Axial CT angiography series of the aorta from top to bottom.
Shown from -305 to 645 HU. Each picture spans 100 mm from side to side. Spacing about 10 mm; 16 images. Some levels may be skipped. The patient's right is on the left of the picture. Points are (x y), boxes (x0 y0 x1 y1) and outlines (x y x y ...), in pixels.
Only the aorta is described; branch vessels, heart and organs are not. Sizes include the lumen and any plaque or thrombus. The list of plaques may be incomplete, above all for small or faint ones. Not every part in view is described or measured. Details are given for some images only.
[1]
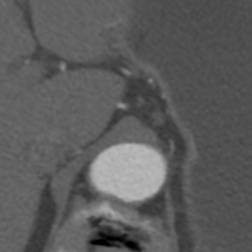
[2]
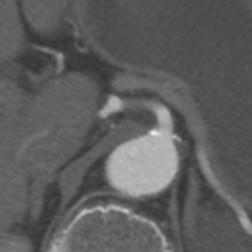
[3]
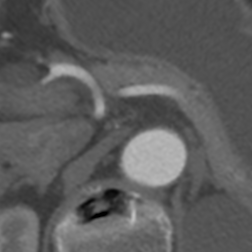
Image 3. Aorta (123 130 184 185): not aneurysmal, dissected or narrowed, 25 x 22 mm.
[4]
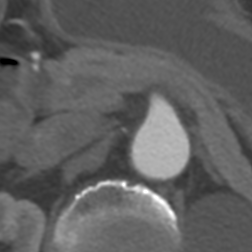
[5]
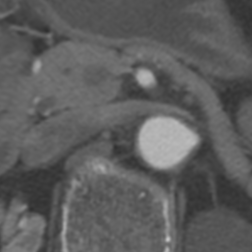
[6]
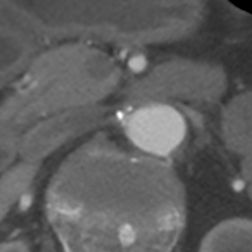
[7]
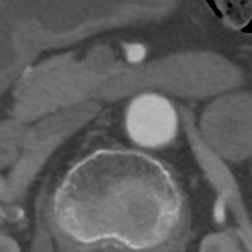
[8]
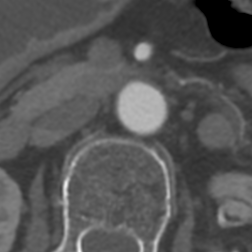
Image 8. Abdominal aorta (119 83 164 131): not aneurysmal, dissected or narrowed, 20 x 18 mm.
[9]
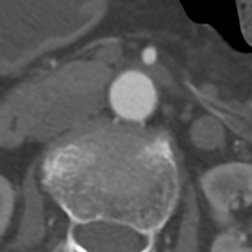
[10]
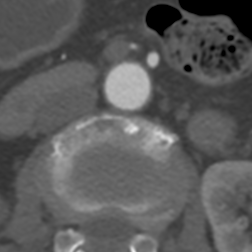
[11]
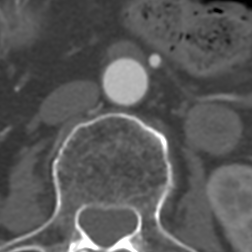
Image 10. Abdominal aorta (106 64 149 107): single lumen, without aneurysm or stenosis, 18 x 18 mm.
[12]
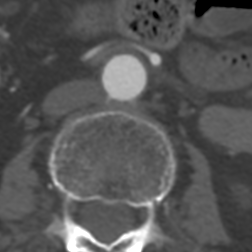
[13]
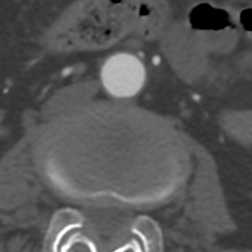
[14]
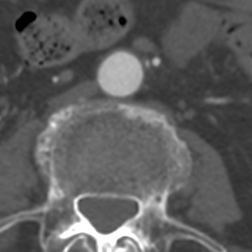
Image 12. Abdominal aorta (104 56 144 99): not aneurysmal, dissected or narrowed, measuring 18 by 16 mm.
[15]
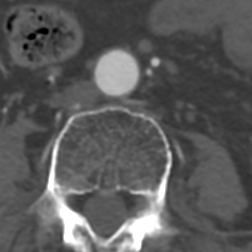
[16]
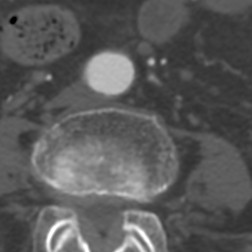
Image 15. Abdominal aorta (96 51 137 94): no aneurysm, dissection or stenosis, measuring 18 by 17 mm.
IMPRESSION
No aneurysm, dissection or stenosis on these images. Atherosclerosis, with calcified plaque.